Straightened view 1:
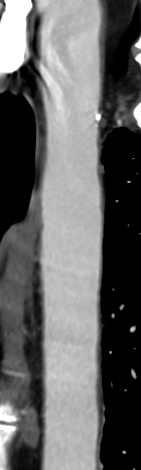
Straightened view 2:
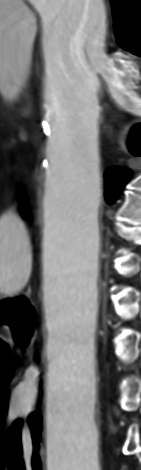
Straightened (curved planar) CT angiogram reformats of the aorta in two planes at right angles.
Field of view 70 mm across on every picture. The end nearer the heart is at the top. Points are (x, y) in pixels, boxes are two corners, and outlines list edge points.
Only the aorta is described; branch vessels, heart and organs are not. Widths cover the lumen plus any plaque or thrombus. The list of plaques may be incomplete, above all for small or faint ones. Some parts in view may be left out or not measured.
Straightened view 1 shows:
Aorta from the ascending part to the descending thoracic part (37, 0)-(102, 469): not aneurysmal, dissected or narrowed, up to about 29 mm wide on this picture. Wall calcification: (98, 117).
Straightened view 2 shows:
Aorta from the ascending part to the descending thoracic part (30, 0)-(109, 469): no aneurysm, dissection or stenosis, up to about 30 mm wide on this picture. Wall calcification: (45, 163); (46, 127).
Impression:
No aneurysm, dissection or stenosis here. Atherosclerosis, with calcified plaque.